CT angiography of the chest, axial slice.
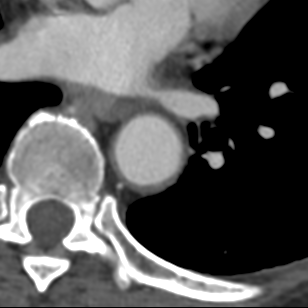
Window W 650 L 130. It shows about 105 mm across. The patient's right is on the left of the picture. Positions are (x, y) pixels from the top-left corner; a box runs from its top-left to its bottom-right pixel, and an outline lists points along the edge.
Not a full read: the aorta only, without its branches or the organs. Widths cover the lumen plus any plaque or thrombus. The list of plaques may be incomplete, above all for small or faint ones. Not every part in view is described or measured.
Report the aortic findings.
Descending thoracic aorta outline (144, 116) (154, 116) (172, 124) (184, 142) (184, 161) (178, 173) (160, 185) (140, 185) (129, 180) (116, 162) (116, 142) (122, 130) (132, 120): no aneurysm, dissection or stenosis, measuring 24 by 24 mm.